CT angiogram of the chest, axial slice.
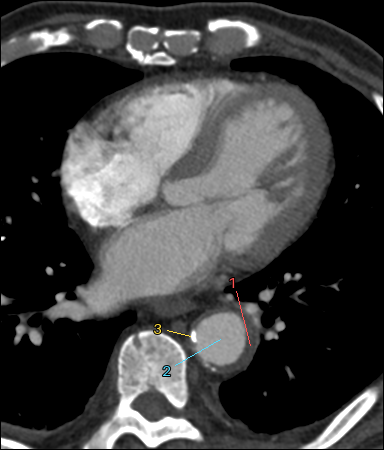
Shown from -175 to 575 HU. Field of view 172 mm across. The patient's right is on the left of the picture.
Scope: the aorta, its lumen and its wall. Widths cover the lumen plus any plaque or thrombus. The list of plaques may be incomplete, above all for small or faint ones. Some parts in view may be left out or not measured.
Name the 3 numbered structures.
1. Wall thickening in the descending aorta.
2. Lumen of the descending aorta.
3. Wall calcification in the descending aorta.
Non-enhancing wall thickening of the descending aorta. Aortic wall calcification.